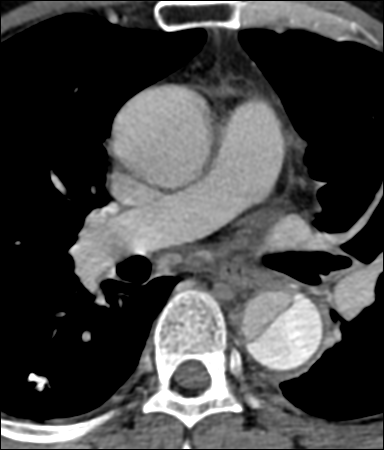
Axial CT angiography image of the chest.
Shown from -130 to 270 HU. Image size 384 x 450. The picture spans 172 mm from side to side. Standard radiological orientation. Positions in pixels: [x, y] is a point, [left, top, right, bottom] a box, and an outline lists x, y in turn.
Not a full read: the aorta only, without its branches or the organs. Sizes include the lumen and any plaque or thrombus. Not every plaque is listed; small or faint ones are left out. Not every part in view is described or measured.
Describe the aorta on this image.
Proximal ascending aorta [114, 87, 207, 186]: mildly dilated, diameter about 43 mm. Patent lumen: near 130 HU.
Descending thoracic aorta [243, 293, 321, 369]: dissection, about 35 mm across. True lumen: [257, 314], on the right anterior side, near 130 HU. False lumen: outline [294, 293, 302, 294, 320, 314, 320, 342, 304, 363, 289, 369, 269, 368, 249, 353, 248, 343, 261, 336, 276, 321, 281, 311, 293, 304], along the left posterior wall, near 210 HU.
The ascending aorta is spared here and on the rest of the scan: Stanford type B.